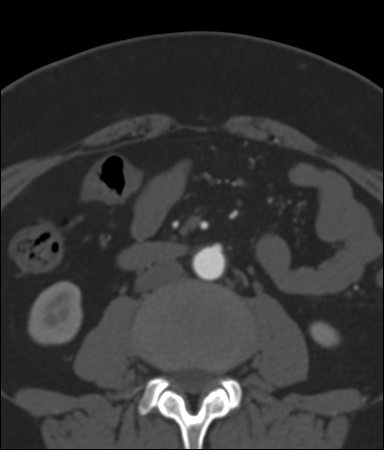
Transverse CT angiography image through the abdomen.
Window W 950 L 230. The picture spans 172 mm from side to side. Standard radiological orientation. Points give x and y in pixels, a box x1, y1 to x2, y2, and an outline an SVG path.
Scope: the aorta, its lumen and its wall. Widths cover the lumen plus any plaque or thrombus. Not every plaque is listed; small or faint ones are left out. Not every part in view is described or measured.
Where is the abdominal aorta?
x1=194 y1=248 x2=224 y2=278.
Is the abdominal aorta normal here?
Single lumen, without aneurysm or stenosis.
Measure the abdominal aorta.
About 14 mm across.
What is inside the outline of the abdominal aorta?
Lumen: about 460 HU.